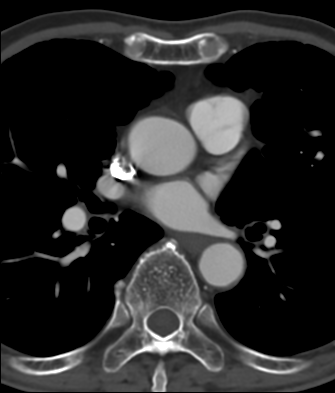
Transverse CT angiogram image through the chest.
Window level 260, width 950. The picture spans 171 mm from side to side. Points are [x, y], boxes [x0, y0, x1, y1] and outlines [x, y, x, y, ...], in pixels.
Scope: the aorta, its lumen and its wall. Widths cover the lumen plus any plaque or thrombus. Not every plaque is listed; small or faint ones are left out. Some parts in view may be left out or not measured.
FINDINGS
Descending thoracic aorta outline [215, 244, 232, 246, 243, 261, 240, 278, 225, 289, 208, 286, 200, 278, 198, 271, 200, 255, 209, 246]: no aneurysm, dissection or stenosis, diameter about 24 mm. Lumen: outline [223, 244, 231, 246, 239, 253, 240, 271, 234, 279, 224, 285, 217, 285, 206, 278, 200, 268, 200, 263, 208, 249].
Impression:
No aneurysm, dissection or stenosis here.